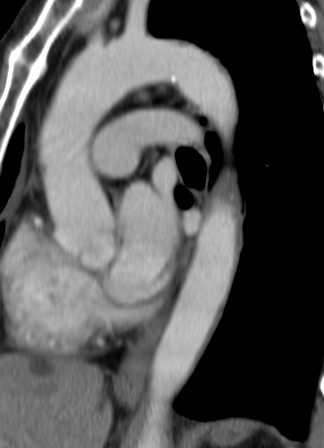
CT angiography, oblique sagittal view along the aortic arch.
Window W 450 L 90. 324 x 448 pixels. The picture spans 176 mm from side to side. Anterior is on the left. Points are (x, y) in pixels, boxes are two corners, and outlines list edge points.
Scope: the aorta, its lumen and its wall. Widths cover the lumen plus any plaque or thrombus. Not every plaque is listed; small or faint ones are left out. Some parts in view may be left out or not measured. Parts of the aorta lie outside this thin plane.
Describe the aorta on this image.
Aorta from the ascending part to the descending thoracic part outline (125, 34) (189, 41) (227, 69) (233, 144) (220, 146) (217, 134) (222, 132) (178, 84) (132, 86) (102, 113) (86, 143) (91, 173) (113, 220) (54, 220) (41, 134) (70, 70) (66, 65) (85, 39): not aneurysmal, dissected or narrowed, greatest width here about 33 mm. Non-calcified plaque or thrombus: (71, 62); (223, 70); (227, 140).
Aorta from the descending thoracic part to the diaphragm outline (225, 162) (233, 168) (242, 199) (239, 264) (190, 376) (164, 399) (161, 418) (170, 420) (170, 438) (161, 441) (163, 447) (138, 447) (152, 404) (156, 351) (181, 298) (207, 196): no aneurysm, dissection or stenosis, greatest width here about 24 mm. Contrast-filled lumen: outline (218, 204) (230, 208) (234, 221) (234, 256) (228, 285) (186, 375) (161, 402) (164, 406) (158, 422) (161, 447) (138, 447) (152, 413) (156, 353) (181, 298) (199, 247) (200, 230). Non-calcified plaque or thrombus: outline (163, 419) (167, 419) (167, 423) (171, 425) (169, 439) (159, 438) (162, 434) (159, 425); (198, 355); outline (225, 163) (233, 168) (236, 189) (242, 199) (239, 208) (244, 217) (242, 248) (236, 266) (233, 265) (235, 221) (231, 207) (219, 200) (206, 219) (203, 213) (207, 210) (205, 206) (212, 192) (210, 189) (217, 185) (215, 182) (222, 174) (218, 170).